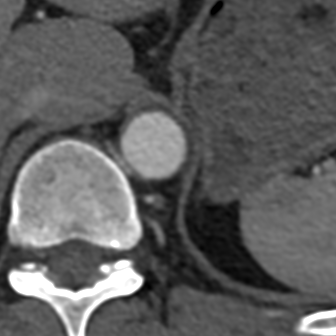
CT angiogram of the aorta, axial slice.
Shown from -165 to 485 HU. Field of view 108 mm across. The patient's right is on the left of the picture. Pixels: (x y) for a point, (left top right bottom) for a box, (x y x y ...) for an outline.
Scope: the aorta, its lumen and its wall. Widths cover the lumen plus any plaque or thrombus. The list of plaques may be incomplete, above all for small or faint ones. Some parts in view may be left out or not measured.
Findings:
Aorta outline (142 114 163 114 180 129 182 159 165 176 144 176 125 157 123 135): no aneurysm, dissection or stenosis, about 20 mm across. Contrast-filled lumen: about 250 HU.
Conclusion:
No aneurysm, dissection or stenosis here.